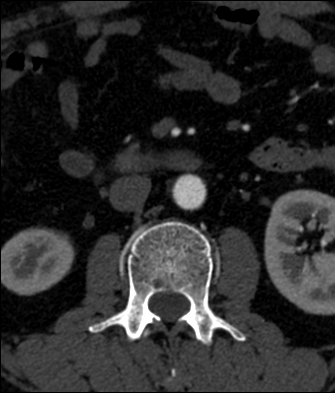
CT angiogram of the abdomen, axial slice.
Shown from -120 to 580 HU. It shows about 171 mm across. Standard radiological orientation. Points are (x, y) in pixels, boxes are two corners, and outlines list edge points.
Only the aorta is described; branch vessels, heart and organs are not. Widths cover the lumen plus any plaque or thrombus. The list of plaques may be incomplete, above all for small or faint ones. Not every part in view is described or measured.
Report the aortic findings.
Abdominal aorta outline (182, 176) (197, 177) (205, 189) (203, 200) (197, 207) (187, 209) (174, 198) (174, 186): single lumen, without aneurysm or stenosis, measuring 17 by 16 mm.